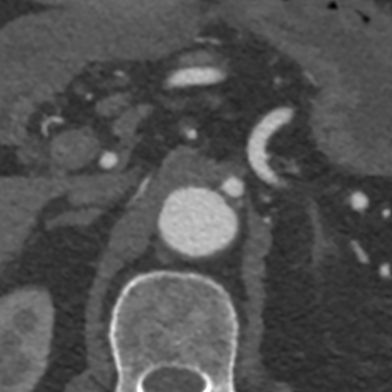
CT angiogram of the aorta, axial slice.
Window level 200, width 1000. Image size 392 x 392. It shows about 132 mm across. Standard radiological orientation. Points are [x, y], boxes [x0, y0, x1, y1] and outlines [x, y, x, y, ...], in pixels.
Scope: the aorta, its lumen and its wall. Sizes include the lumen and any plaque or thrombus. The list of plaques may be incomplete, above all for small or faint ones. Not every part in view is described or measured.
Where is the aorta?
[159, 188, 236, 255].
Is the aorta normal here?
Not aneurysmal, dissected or narrowed.
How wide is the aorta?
About 24 mm across.
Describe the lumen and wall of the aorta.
Contrast-filled lumen: near 420 HU.